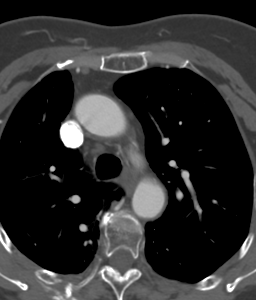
Axial CT angiography image of the chest.
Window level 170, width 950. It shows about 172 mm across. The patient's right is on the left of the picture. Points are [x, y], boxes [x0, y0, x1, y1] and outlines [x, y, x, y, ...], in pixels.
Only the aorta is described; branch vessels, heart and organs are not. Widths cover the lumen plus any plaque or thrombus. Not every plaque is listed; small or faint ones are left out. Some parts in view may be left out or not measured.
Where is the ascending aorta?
[76, 95, 123, 135].
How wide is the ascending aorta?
About 25 mm wide, cut at a slant.
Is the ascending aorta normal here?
No aneurysm, dissection or stenosis.
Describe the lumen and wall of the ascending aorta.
Contrast-filled lumen: about 360 HU.
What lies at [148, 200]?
Contrast-filled lumen of the descending aorta.
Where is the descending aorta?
[133, 182, 163, 216].
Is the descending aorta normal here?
Single lumen, without aneurysm or stenosis.
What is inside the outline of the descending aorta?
Contrast-filled lumen: about 360 HU.
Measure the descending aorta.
Short axis about 21 mm (oblique cut).